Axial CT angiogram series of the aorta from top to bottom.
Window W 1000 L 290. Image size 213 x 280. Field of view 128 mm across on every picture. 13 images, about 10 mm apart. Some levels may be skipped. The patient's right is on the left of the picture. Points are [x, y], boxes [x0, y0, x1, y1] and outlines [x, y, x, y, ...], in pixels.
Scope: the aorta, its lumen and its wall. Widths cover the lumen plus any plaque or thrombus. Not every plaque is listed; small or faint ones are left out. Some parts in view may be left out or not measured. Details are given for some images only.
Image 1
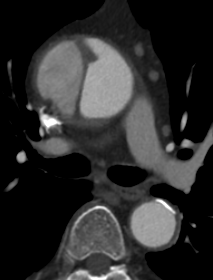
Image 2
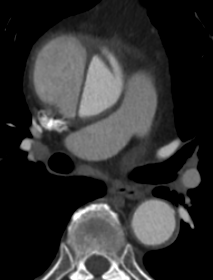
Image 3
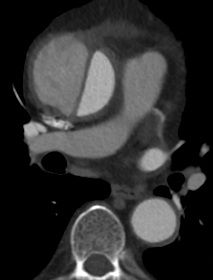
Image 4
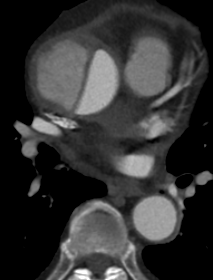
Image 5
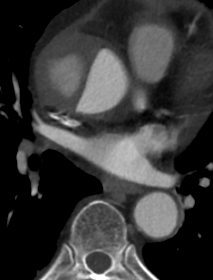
Image 1. Ascending aorta [37, 38, 132, 116]: dissection, with two lumens, about 45 mm wide, cut at a slant. True lumen: [107, 86], along the left wall. False lumen: [60, 74], along the right wall, near 280 HU. Descending thoracic aorta [131, 198, 174, 246]: no aneurysm, dissection or stenosis, measuring 29 by 26 mm. Calcified plaque: [164, 203], along the left anterior wall.
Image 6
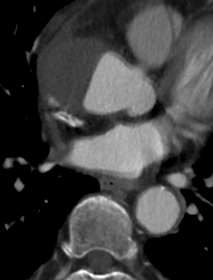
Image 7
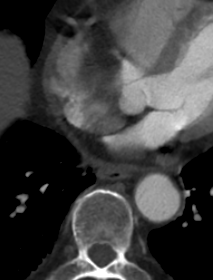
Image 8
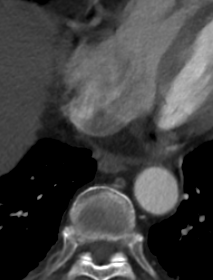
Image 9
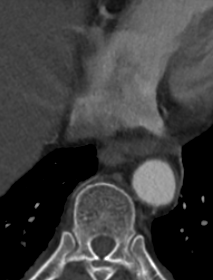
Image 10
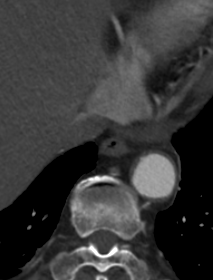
Image 6. Proximal ascending aorta [38, 35, 154, 114]: dissection, seen along its length, about 43 mm in width. True lumen: [115, 87]. Non-calcified wall material: [66, 68]. Descending thoracic aorta [136, 185, 179, 232]: single lumen, without aneurysm or stenosis, about 27 mm across. Calcified plaque: [162, 188], on the anterior side.
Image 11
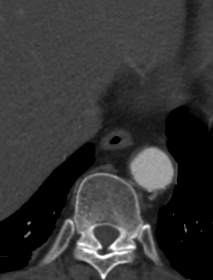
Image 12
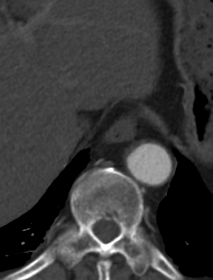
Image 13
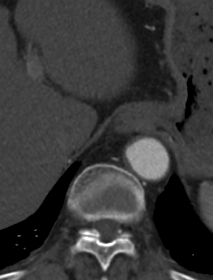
Image 12. Aorta [126, 144, 171, 185]: no aneurysm, dissection or stenosis, measuring 27 by 25 mm.
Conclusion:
Dissection of the ascending aorta, seen from images 1 to 6, widest on image 1 (short axis about 45 mm). Stanford type A dissection, since it involves the ascending aorta. Aortic wall calcification.